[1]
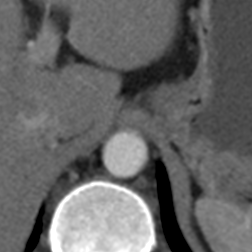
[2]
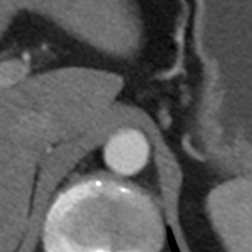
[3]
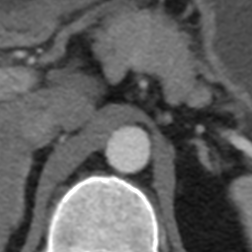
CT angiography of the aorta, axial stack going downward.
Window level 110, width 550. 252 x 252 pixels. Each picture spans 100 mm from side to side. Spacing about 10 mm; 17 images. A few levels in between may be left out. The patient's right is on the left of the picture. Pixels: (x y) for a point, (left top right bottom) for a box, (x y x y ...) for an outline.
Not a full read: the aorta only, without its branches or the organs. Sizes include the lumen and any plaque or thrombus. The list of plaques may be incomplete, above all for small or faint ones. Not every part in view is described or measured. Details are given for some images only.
Image 2. Aorta (107 131 146 172): unremarkable, about 16 mm across.
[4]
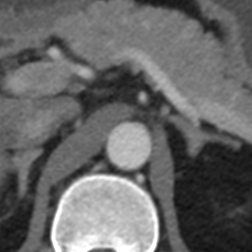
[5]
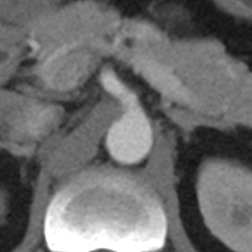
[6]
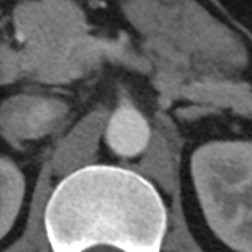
Image 6. Abdominal aorta (108 107 148 154): normal, measuring 19 by 16 mm.
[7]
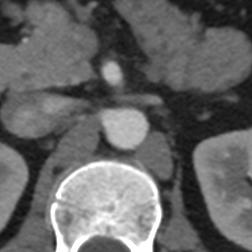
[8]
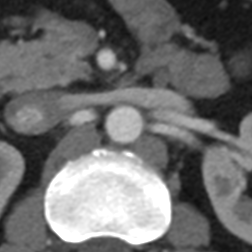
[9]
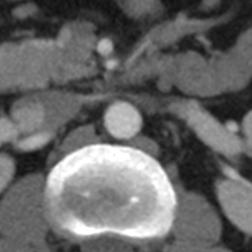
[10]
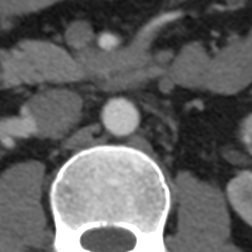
Image 8. Abdominal aorta (108 107 139 140): normal, about 13 mm across.
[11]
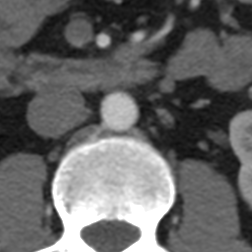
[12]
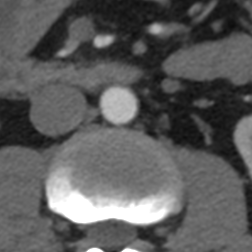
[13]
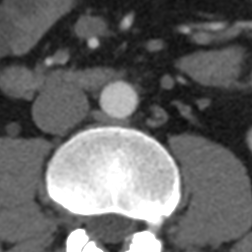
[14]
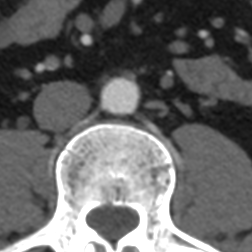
Image 14. Abdominal aorta (103 79 136 111): unremarkable, diameter about 14 mm.
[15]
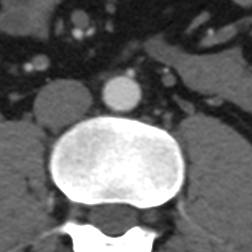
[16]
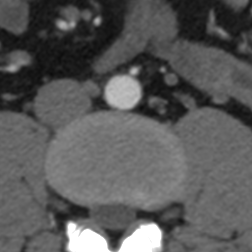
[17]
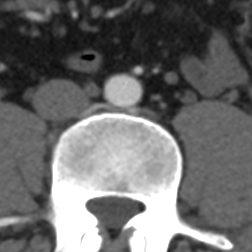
Image 16. Abdominal aorta (107 77 138 106): unremarkable, measuring 13 by 12 mm.
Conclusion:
Normal aorta on these images.